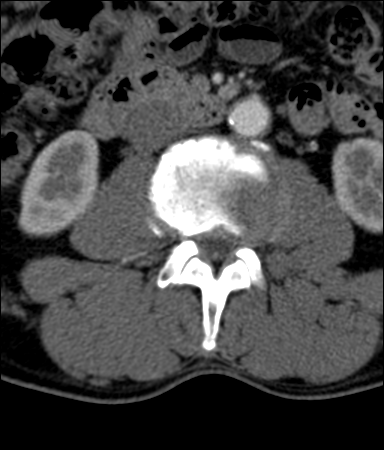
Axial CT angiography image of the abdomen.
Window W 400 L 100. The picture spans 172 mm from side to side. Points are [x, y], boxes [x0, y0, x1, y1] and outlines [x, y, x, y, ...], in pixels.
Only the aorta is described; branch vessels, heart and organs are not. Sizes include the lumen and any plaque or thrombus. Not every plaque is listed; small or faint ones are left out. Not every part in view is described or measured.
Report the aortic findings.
[{"segment": "abdominal aorta", "location": "outline [249, 99, 257, 99, 267, 111, 266, 125, 254, 135, 238, 132, 228, 120, 228, 113]", "finding": "no aneurysm, dissection or stenosis", "size": "measuring 18 by 16 mm"}]